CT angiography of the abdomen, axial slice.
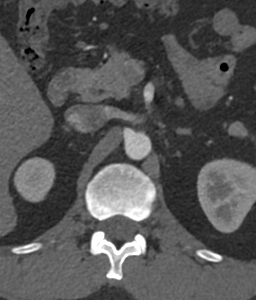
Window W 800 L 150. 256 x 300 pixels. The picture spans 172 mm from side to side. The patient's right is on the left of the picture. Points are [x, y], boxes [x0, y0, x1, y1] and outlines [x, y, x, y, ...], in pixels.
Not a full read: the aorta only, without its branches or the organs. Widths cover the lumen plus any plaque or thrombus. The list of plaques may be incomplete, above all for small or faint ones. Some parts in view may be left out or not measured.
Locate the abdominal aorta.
Outline [126, 129, 130, 129, 135, 133, 141, 133, 148, 138, 150, 149, 141, 158, 133, 158, 126, 152, 124, 137, 124, 131].
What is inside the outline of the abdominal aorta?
Patent lumen: about 310 HU.
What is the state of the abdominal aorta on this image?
Unremarkable.
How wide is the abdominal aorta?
About 17 mm wide, cut at a slant.